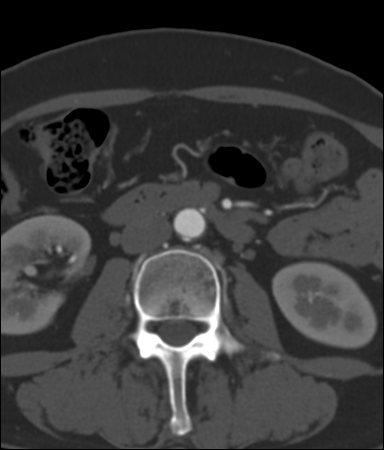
Axial CT angiogram image of the abdomen.
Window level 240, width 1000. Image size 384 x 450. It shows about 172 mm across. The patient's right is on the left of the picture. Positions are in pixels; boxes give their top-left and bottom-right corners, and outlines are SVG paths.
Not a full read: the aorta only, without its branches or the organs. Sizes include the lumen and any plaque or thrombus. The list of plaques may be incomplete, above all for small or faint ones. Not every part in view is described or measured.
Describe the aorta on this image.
Abdominal aorta x1=174 y1=209 x2=206 y2=240: not aneurysmal, dissected or narrowed, 15 x 14 mm.